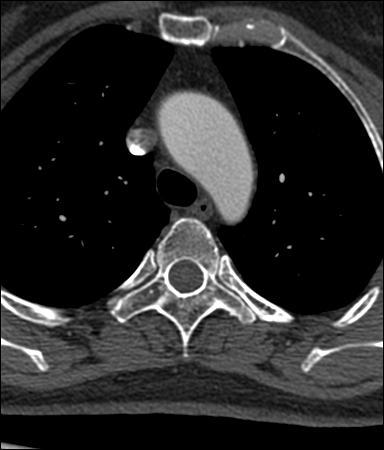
Transverse CT angiography image through the upper chest.
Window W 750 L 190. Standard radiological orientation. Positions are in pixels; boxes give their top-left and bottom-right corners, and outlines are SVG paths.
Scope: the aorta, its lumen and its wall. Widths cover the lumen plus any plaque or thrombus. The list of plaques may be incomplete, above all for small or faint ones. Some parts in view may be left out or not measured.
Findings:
Aortic arch x1=159 y1=92 x2=252 y2=221: aneurysmal dilatation. Patent lumen: about 290 HU.
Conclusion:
Aneurysm of the aortic arch.